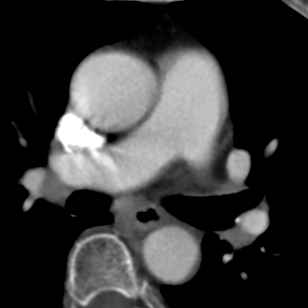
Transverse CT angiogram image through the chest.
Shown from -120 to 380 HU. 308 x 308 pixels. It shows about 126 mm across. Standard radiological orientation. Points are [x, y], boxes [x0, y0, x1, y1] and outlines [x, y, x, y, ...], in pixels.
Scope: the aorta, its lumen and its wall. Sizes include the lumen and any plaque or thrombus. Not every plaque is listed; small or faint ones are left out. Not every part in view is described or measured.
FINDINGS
Ascending aorta [71, 54, 155, 126]: not aneurysmal, dissected or narrowed, about 33 mm across.
Descending thoracic aorta [145, 229, 200, 282]: no aneurysm, dissection or stenosis, measuring 24 by 21 mm. Patent lumen: about 200 HU. Non-calcified wall material: [193, 269], on the left posterior side.
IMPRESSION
No aneurysm, dissection or stenosis here. Non-calcified plaque or thrombus.